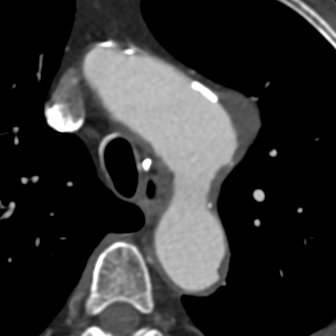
CT angiography of the upper chest, axial slice.
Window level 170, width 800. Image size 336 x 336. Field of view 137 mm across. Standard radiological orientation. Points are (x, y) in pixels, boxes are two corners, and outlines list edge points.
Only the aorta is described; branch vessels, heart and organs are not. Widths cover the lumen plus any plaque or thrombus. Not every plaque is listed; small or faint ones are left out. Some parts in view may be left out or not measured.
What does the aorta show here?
[{"segment": "aortic arch", "location": "outline (103, 37) (133, 45) (211, 90) (243, 96) (259, 117) (257, 135) (216, 193) (214, 214) (229, 252) (229, 269) (208, 294) (173, 291) (156, 264) (151, 223) (160, 208) (163, 179) (157, 169) (135, 164) (130, 137) (84, 75) (84, 59)", "finding": "partly aneurysmal", "size": "cut lengthwise, about 40 mm wide", "contrast-filled lumen": "outline (94, 47) (120, 50) (128, 60) (140, 51) (161, 60) (229, 116) (236, 147) (231, 162) (209, 174) (205, 200) (224, 239) (218, 279) (208, 287) (183, 289) (158, 259) (155, 233) (173, 198) (174, 173) (148, 141) (112, 116) (89, 84) (84, 59)", "non-calcified wall material": "outline (157, 156) (173, 173) (173, 194) (153, 233) (151, 223) (160, 208) (163, 185) (161, 167) (155, 159); outline (226, 250) (229, 252) (229, 269) (223, 282) (214, 291) (200, 294) (201, 290) (219, 279) (217, 269); outline (224, 93) (243, 96) (259, 117) (257, 135) (239, 158) (232, 157) (237, 147) (237, 133) (230, 116) (219, 102) (219, 95)", "wall calcification": "(107, 44); (146, 163); (206, 92)"}]